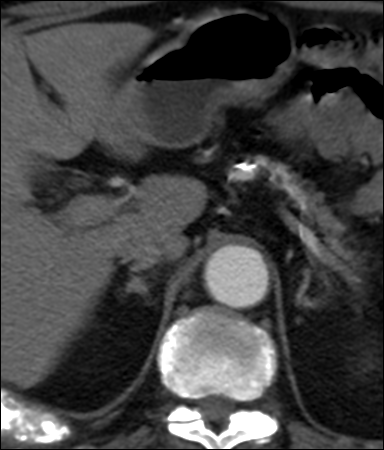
Axial CT angiography image of the aorta.
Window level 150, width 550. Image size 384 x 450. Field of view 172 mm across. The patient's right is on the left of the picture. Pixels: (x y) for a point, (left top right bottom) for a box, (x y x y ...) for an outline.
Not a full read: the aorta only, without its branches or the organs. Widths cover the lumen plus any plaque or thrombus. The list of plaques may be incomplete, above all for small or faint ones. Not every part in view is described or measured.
FINDINGS
Aorta (212 246 267 306): not aneurysmal, dissected or narrowed, 28 x 25 mm.
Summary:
No aneurysm, dissection or stenosis here.